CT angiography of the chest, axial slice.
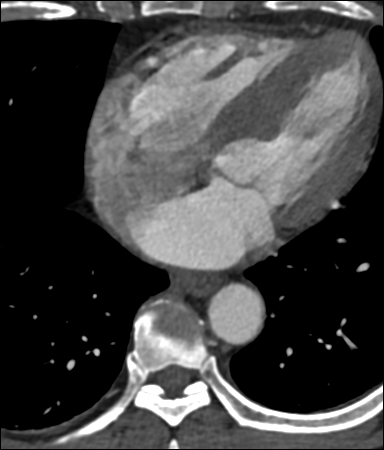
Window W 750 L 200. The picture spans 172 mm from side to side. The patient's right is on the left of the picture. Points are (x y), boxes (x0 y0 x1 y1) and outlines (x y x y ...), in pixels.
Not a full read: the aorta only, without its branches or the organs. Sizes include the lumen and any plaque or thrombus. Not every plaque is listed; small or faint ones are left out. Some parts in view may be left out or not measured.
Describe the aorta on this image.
Descending thoracic aorta (210 285 261 342): single lumen, without aneurysm or stenosis, measuring 26 by 23 mm.